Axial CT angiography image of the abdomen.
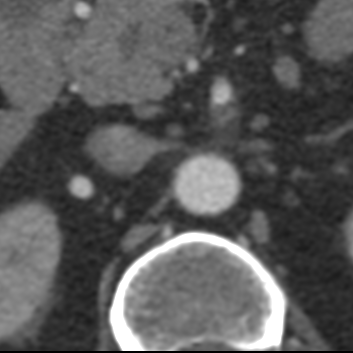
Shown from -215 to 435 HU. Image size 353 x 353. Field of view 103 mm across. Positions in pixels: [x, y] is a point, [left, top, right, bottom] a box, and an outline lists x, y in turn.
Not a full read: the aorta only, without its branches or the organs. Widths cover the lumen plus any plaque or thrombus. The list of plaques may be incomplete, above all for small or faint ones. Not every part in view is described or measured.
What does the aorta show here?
Abdominal aorta: outline [195, 157, 222, 159, 235, 171, 237, 193, 227, 207, 192, 211, 176, 195, 178, 169]
- finding: no aneurysm, dissection or stenosis
- size: 18 x 16 mm